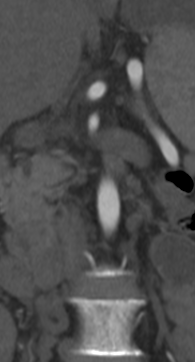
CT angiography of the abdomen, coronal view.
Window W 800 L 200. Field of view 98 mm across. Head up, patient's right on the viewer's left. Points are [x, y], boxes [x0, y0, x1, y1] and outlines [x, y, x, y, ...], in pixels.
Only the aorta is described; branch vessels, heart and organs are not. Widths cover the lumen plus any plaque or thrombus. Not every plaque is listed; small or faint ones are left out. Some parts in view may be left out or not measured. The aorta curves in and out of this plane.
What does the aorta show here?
Abdominal aorta: [99, 185, 118, 226]
- finding: unremarkable
- size: up to about 10 mm wide on this picture